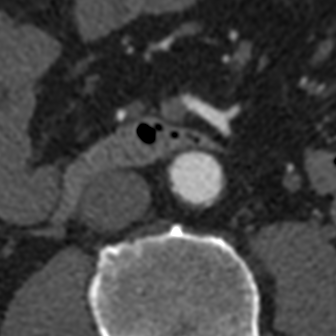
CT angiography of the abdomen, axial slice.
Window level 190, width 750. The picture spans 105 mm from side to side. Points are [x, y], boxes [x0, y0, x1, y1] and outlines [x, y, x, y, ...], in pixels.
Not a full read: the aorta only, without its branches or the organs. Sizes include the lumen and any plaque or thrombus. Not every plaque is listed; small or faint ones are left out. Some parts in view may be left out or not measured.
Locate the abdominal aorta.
Outline [184, 155, 206, 155, 221, 170, 223, 192, 207, 208, 193, 208, 175, 190, 173, 166].
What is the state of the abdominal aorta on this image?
No aneurysm, dissection or stenosis.
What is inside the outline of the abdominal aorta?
Lumen: about 350 HU.
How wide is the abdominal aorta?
18 x 16 mm.